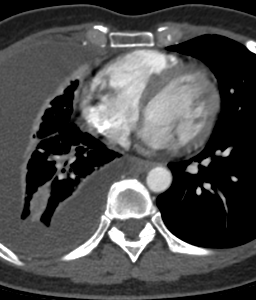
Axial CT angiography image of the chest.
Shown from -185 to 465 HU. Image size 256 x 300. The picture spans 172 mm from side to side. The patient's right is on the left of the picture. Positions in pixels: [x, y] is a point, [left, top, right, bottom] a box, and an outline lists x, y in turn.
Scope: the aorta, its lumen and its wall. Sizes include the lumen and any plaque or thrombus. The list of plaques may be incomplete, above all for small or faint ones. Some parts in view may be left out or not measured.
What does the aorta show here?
Descending thoracic aorta outline [156, 167, 164, 168, 170, 176, 168, 185, 161, 190, 153, 190, 147, 183, 149, 172]: unremarkable, 17 x 16 mm. Lumen: about 330 HU.